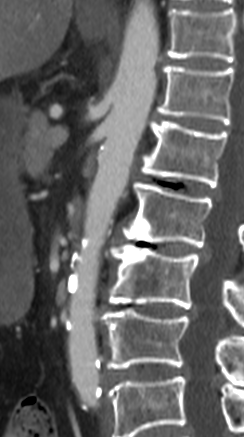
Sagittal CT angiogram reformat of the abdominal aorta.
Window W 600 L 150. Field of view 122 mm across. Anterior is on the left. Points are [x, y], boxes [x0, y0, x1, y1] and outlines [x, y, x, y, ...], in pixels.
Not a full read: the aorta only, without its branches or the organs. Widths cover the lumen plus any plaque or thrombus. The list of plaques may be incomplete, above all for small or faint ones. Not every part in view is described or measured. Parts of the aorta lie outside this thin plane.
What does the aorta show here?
Aorta from the descending thoracic part to the abdominal part outline [136, 0, 149, 0, 153, 7, 160, 78, 125, 193, 116, 202, 111, 231, 102, 244, 94, 297, 102, 357, 97, 383, 102, 391, 95, 406, 84, 406, 68, 363, 67, 280, 77, 237, 83, 236, 102, 122]: single lumen, without aneurysm or stenosis, greatest width here about 22 mm. Non-calcified plaque or thrombus: [95, 168]; outline [95, 313, 98, 314, 100, 327, 97, 334, 94, 326]; [157, 70]. Wall calcification: [68, 326]; [72, 288]; [75, 256]; [97, 363]; [99, 392]; [102, 147].